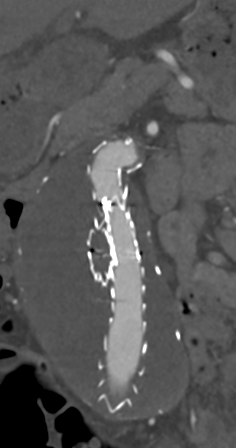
Coronal CT angiogram reformat of the abdominal aorta.
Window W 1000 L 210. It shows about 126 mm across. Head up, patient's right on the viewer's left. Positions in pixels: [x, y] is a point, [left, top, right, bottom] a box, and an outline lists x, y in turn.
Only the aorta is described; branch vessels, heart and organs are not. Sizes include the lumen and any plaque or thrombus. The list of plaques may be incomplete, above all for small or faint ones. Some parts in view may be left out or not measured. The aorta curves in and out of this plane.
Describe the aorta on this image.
Abdominal aorta [97, 141, 139, 168]: no aneurysm, dissection or stenosis, cut off-center by this plane.
Abdominal aorta [13, 149, 191, 418]: aneurysmal, up to about 71 mm wide on this picture. Patent lumen: outline [98, 153, 117, 169, 111, 174, 122, 199, 117, 219, 136, 247, 133, 261, 141, 280, 136, 290, 140, 354, 120, 387, 112, 386, 107, 366, 118, 265, 108, 212, 116, 197, 93, 194, 87, 170], about 360 HU. Non-calcified wall material: [54, 267], about 30 HU. A stent is in place; its struts show as bright spots around the lumen.